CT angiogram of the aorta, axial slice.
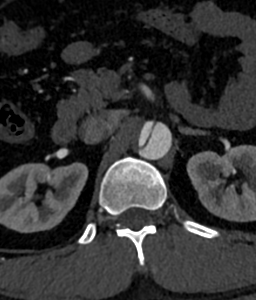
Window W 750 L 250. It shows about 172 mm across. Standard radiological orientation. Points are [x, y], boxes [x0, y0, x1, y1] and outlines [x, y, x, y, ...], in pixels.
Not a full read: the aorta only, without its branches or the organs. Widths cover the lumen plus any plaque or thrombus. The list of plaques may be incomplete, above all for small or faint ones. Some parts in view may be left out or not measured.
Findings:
Aorta outline [147, 122, 161, 123, 170, 133, 170, 145, 167, 151, 157, 158, 147, 158, 140, 153, 139, 138]: dissection, with two lumens, measuring 26 by 21 mm. True lumen: outline [147, 122, 152, 122, 149, 133, 144, 143, 139, 145, 141, 131], along the right anterior wall, near 380 HU. False lumen: [159, 143], along the left posterior wall, about 340 HU.
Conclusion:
Dissection of the aorta.